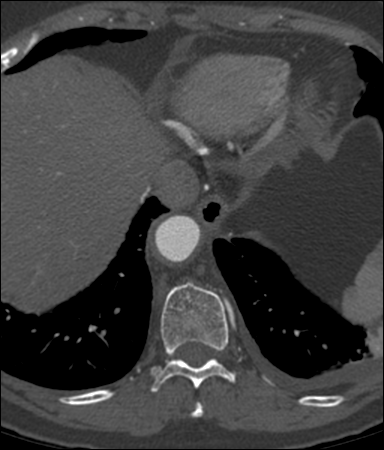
Transverse CT angiography image through the aorta.
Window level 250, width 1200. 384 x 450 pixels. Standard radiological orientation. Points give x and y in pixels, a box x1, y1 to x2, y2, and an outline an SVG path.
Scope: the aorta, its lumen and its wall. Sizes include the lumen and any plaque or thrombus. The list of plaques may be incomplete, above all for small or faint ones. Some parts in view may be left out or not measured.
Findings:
Aorta outline M168 213L188 216L197 225L200 233L198 250L185 263H164L150 249V228L161 216Z: non-enhancing wall thickening beside the lumen. Lumen: outline M176 216L191 219L197 225L198 238L186 257L171 260L159 249L156 242V231L169 218Z, 70% of the cross-section. Wall thickening: outline M168 213L171 216L155 231V242L161 254L172 261L171 264L160 261L152 253L149 245L150 228L161 216Z, on the right side; outline M197 243L200 244L197 252L188 261L180 264L179 261L186 258Z, along the left posterior wall.
Summary:
Non-enhancing wall thickening of the aorta.